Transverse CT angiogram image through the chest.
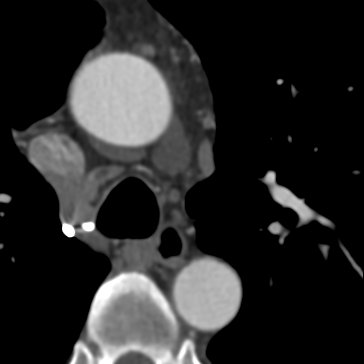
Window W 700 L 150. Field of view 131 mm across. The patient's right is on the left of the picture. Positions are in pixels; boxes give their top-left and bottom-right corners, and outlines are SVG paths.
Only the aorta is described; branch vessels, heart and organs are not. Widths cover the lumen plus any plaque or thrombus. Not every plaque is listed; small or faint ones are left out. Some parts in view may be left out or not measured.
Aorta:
Ascending aorta x1=72 y1=54 x2=170 y2=145: borderline in width, below aneurysm size; no dissection or stenosis, 37 x 33 mm.
Descending aorta x1=174 y1=259 x2=238 y2=329: single lumen, without aneurysm or stenosis, about 24 mm across. Lumen: about 290 HU.
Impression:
Borderline calibre of the ascending aorta.